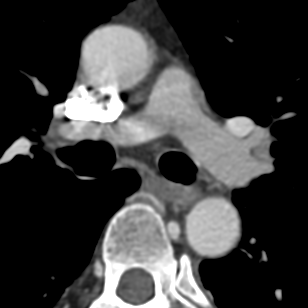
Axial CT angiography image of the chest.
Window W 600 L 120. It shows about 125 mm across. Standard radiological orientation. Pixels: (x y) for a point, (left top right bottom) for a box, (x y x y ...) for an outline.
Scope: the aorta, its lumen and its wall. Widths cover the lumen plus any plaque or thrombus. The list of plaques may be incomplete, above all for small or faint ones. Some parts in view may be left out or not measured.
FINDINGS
Ascending aorta outline (113 25 131 29 141 37 146 44 147 66 144 74 127 87 96 87 84 69 82 49 84 42 96 30): no aneurysm, dissection or stenosis, measuring 27 by 26 mm. Contrast-filled lumen: near 270 HU.
Descending aorta outline (208 199 225 200 235 210 238 220 238 234 218 254 198 252 190 244 186 232 186 217 200 202): single lumen, without aneurysm or stenosis, about 22 mm across.
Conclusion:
No aneurysm, dissection or stenosis here.